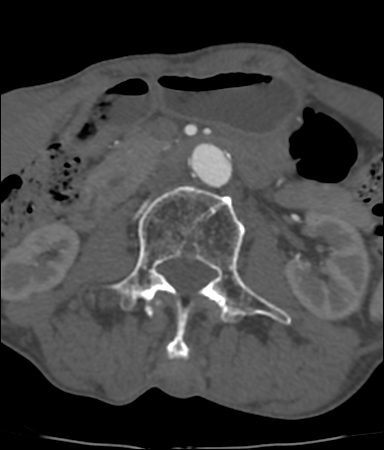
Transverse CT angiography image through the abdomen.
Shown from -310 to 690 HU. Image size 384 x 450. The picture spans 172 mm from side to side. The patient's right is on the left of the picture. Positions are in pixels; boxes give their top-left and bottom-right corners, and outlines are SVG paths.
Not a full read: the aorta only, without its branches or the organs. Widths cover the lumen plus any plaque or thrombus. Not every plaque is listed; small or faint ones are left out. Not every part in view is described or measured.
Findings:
Abdominal aorta outline M201 144H218L227 147L233 153L230 174L223 183L212 185L192 174L188 159Z: no aneurysm, dissection or stenosis, diameter about 19 mm. Lumen: near 410 HU.
Impression:
No aneurysm, dissection or stenosis here.